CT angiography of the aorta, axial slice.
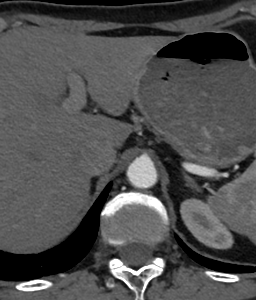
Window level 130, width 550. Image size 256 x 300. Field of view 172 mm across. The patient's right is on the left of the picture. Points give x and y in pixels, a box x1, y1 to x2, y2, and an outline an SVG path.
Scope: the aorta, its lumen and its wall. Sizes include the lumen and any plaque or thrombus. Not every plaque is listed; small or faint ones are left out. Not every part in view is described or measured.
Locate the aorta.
x1=128 y1=161 x2=155 y2=186.
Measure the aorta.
Measuring 19 by 17 mm.
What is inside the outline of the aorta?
Patent lumen: about 270 HU.
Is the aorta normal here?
Single lumen, without aneurysm or stenosis.